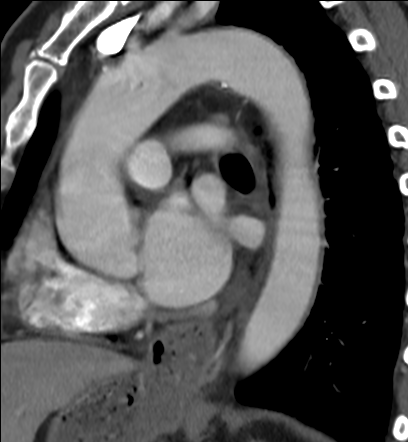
CT angiogram, oblique sagittal view along the aortic arch.
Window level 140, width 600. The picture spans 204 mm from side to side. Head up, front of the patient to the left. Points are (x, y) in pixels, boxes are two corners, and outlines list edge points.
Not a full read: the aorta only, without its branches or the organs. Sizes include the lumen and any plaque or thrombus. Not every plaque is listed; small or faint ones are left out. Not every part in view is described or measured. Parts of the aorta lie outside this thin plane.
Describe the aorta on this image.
Aorta from the ascending part to the descending thoracic part outline (237, 28) (291, 58) (298, 75) (308, 108) (305, 138) (315, 143) (305, 153) (305, 168) (315, 189) (320, 240) (311, 294) (297, 326) (254, 366) (240, 353) (276, 253) (284, 159) (270, 118) (250, 96) (218, 79) (186, 89) (116, 165) (126, 219) (57, 219) (62, 158) (101, 71) (172, 33): single lumen, without dissection or stenosis; this cut does not show the true width, up to about 34 mm wide on this picture. Non-calcified plaque or thrombus: outline (270, 123) (280, 133) (283, 143) (282, 156) (276, 146) (273, 129) (268, 126); (308, 146).